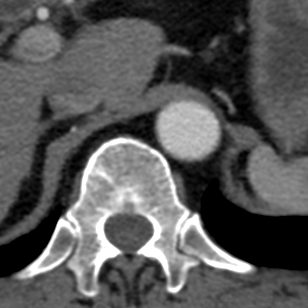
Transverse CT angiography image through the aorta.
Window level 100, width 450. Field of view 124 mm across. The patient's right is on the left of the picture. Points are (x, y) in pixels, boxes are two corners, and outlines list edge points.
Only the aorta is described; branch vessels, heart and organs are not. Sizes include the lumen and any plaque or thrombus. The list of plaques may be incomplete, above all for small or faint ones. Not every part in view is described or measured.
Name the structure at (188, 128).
Contrast-filled lumen of the aorta.
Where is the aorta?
Outline (179, 102) (199, 104) (218, 123) (214, 143) (197, 156) (181, 156) (162, 142) (160, 115) (172, 104).
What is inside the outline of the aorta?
Contrast-filled lumen: near 200 HU.
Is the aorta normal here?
Not aneurysmal, dissected or narrowed.
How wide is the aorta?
Measuring 24 by 22 mm.